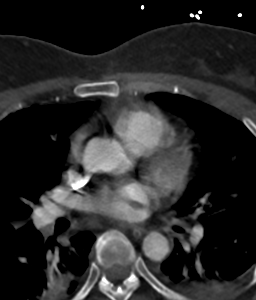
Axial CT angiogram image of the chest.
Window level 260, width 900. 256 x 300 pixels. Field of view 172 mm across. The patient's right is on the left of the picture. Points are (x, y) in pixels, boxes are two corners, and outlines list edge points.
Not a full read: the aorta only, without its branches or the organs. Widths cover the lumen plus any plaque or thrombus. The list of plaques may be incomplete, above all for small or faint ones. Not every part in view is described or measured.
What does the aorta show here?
Descending thoracic aorta outline (151, 233) (159, 234) (166, 241) (167, 252) (160, 259) (154, 259) (145, 253) (144, 241): normal, about 17 mm across. Patent lumen: near 350 HU.